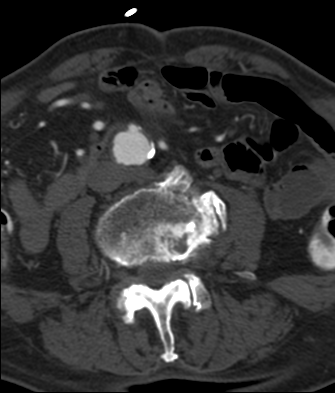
Axial CT angiogram image of the abdomen.
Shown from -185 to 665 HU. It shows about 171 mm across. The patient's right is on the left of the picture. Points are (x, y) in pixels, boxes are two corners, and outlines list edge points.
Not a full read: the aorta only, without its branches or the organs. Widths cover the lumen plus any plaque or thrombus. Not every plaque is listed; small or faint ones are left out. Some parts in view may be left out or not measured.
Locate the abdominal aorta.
(114, 127)-(154, 163).
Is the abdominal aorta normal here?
Single lumen, without aneurysm or stenosis.
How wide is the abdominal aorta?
Measuring 21 by 18 mm.
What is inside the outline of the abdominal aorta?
Lumen: near 390 HU. Calcified plaque: (151, 154), on the left side.